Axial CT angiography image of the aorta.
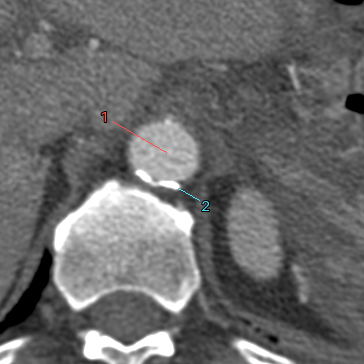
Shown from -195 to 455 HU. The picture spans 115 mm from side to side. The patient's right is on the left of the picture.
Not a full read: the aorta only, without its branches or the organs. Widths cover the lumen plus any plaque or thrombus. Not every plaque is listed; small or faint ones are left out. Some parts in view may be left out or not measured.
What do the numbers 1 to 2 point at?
1. Lumen of the aorta.
2. Calcified plaque in the aorta.
No aneurysm, dissection or stenosis here. Aortic wall calcification.